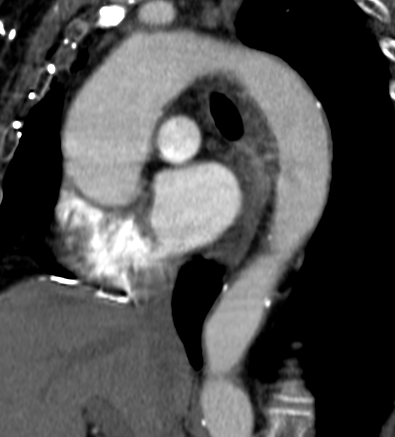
Oblique sagittal (candy-cane) CT angiography reformat of the thoracic aorta.
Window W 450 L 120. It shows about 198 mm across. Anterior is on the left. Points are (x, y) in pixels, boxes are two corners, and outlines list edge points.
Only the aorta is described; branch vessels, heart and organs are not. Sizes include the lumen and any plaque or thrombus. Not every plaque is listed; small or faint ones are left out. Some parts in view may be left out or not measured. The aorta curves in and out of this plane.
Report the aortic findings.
[{"segment": "aorta from the ascending part to the descending thoracic part", "location": "(63, 33)-(331, 436)", "finding": "mild dilatation in the ascending part and in the arch", "size": "greatest width here about 42 mm", "non-calcified wall material": "outline (198, 340) (205, 341) (208, 367) (213, 376) (205, 383) (200, 406) (196, 402) (200, 389); outline (249, 342) (252, 347) (247, 358) (247, 389) (252, 398) (253, 407) (250, 406) (244, 393) (224, 378) (224, 373) (238, 361); outline (288, 257) (293, 260) (288, 263) (290, 271) (280, 280) (281, 287) (278, 296) (271, 297) (269, 296) (270, 286) (275, 281) (279, 266)", "calcified plaque": "(203, 422); (267, 303); (318, 105)"}]